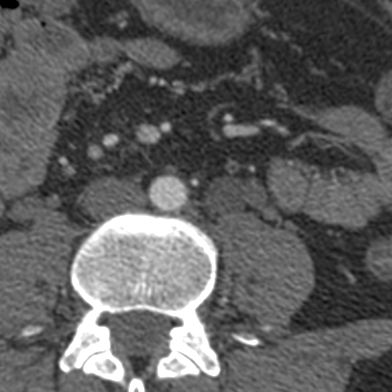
CT angiogram of the abdomen, axial slice.
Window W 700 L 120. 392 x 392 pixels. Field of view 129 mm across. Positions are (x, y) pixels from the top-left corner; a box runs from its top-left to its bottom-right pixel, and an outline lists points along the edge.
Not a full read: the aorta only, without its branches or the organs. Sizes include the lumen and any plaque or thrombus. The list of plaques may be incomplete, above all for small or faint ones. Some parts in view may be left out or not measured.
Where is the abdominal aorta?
(151, 177)-(186, 211).
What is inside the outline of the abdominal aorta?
Contrast-filled lumen: about 240 HU.
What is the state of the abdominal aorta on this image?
No aneurysm, dissection or stenosis.
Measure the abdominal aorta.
Measuring 12 by 12 mm.